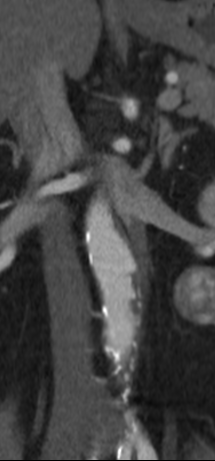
CT angiography of the abdomen, coronal view.
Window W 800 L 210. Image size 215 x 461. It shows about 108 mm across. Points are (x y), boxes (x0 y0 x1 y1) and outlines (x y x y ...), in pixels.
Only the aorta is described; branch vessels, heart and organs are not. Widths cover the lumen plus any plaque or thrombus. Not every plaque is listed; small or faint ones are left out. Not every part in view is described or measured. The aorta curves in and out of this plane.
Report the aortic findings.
Abdominal aorta (86 201 142 368): not aneurysmal, dissected or narrowed, up to about 22 mm wide on this picture. Patent lumen: outline (97 201 103 202 113 230 136 265 129 272 135 295 128 301 132 320 125 322 133 333 121 343 117 342 119 326 111 323 113 315 104 304 101 282 92 265 95 259 86 243 91 238 88 217). Non-calcified plaque or thrombus: (117 226); (135 281); (135 303). Wall calcification: (88 236); (91 257); (105 310).